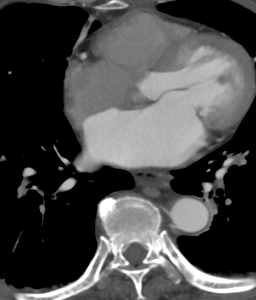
Axial CT angiography image of the chest.
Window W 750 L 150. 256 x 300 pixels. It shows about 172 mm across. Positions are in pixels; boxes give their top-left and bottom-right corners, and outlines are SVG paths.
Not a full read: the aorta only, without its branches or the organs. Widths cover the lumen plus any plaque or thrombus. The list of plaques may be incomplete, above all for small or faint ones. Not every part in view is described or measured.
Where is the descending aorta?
x1=171 y1=199 x2=207 y2=230.
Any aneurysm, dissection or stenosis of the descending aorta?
No aneurysm, dissection or stenosis.
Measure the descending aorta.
Measuring 25 by 21 mm.
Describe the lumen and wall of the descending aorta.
Contrast-filled lumen: about 290 HU.